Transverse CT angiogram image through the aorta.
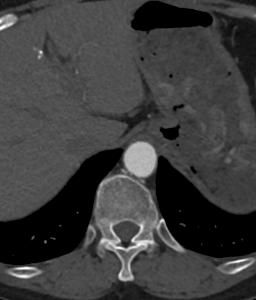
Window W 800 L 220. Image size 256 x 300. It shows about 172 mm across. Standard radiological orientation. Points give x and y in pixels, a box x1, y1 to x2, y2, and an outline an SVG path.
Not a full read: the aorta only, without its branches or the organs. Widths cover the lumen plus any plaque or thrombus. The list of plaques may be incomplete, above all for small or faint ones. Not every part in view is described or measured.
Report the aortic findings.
Aorta: x1=124 y1=142 x2=155 y2=176
- finding: no aneurysm, dissection or stenosis
- size: 24 x 21 mm